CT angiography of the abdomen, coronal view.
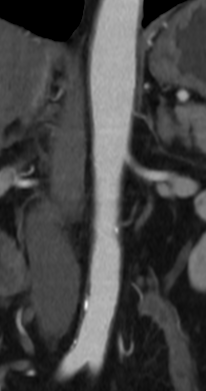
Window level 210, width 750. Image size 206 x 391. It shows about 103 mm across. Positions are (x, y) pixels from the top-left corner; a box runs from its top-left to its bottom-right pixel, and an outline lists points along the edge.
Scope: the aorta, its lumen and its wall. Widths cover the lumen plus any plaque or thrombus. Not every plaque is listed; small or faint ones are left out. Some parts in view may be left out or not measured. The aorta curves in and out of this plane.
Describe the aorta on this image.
Aorta from the descending thoracic part to the abdominal part: outline (103, 0) (138, 0) (139, 5) (127, 154) (119, 173) (121, 269) (111, 332) (100, 360) (78, 357) (71, 346) (81, 328) (95, 245) (91, 63)
- finding: no aneurysm, dissection or stenosis
- size: up to about 22 mm wide on this picture
- non-calcified plaque or thrombus: (83, 312), about 50 HU
- wall calcification: (86, 304)